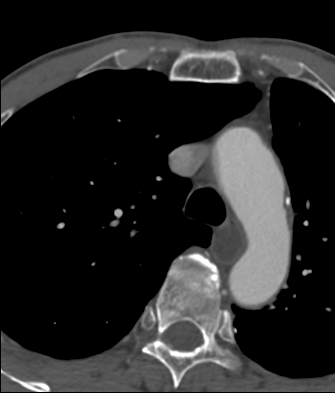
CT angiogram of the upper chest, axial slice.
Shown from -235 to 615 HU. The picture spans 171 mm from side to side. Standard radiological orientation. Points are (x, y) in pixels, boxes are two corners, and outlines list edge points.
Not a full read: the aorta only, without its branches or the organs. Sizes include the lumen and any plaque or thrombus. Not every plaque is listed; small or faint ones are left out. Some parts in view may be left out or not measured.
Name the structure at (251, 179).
Patent lumen of the aortic arch.
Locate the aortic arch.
(216, 128)-(287, 303).
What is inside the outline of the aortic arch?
Patent lumen: about 320 HU. Wall calcification: (287, 201).
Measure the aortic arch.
Cut lengthwise, about 28 mm wide.
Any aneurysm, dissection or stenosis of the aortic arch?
Single lumen, without aneurysm or stenosis.